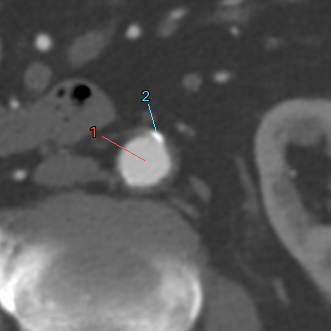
Transverse CT angiogram image through the abdomen.
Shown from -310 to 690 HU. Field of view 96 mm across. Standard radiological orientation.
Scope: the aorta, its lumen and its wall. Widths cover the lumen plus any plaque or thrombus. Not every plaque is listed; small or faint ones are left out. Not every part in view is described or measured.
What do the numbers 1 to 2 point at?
1. Patent lumen of the abdominal aorta.
2. Calcified plaque in the abdominal aorta.
No aneurysm, dissection or stenosis here. Atherosclerosis, with calcified plaque and non-calcified plaque or thrombus.